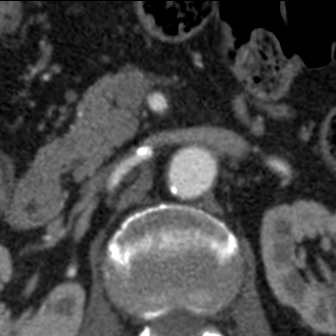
CT angiogram of the abdomen, axial slice.
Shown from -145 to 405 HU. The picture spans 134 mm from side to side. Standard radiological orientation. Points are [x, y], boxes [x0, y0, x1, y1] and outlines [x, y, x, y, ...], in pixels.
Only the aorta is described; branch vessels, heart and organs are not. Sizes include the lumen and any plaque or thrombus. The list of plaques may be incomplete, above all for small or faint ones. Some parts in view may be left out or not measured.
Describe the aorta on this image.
Abdominal aorta [170, 149, 214, 197]: no aneurysm, dissection or stenosis, measuring 21 by 17 mm. Calcified plaque: [174, 190], on the right posterior side.